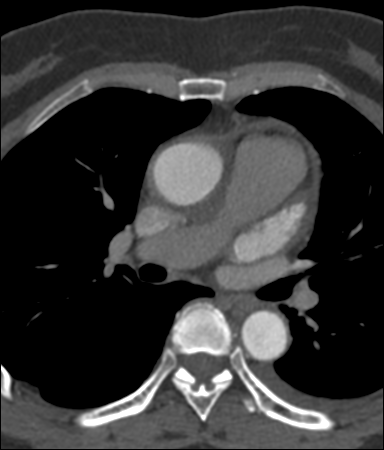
Axial CT angiogram image of the chest.
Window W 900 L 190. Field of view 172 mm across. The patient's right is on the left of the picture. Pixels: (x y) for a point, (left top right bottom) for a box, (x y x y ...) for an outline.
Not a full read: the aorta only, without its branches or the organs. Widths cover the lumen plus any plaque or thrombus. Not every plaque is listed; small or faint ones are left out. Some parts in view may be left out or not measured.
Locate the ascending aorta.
(155 144 221 204).
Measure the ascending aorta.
Measuring 31 by 27 mm.
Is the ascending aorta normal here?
Single lumen, without aneurysm or stenosis.
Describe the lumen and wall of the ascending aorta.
Patent lumen: about 320 HU.
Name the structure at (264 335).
Patent lumen of the descending thoracic aorta.
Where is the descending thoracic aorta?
(242 311 285 359).
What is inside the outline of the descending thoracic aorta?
Patent lumen: about 420 HU.
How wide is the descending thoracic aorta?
Measuring 22 by 20 mm.
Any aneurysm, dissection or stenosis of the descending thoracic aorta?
Not aneurysmal, dissected or narrowed.